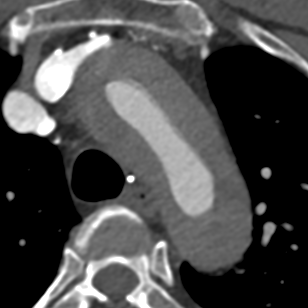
CT angiography of the upper chest, axial slice.
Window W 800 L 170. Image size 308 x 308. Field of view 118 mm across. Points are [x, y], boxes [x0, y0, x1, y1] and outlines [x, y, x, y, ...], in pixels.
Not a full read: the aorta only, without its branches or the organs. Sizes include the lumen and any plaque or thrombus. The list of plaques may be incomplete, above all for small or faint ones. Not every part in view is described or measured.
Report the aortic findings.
Aortic arch outline [115, 43, 145, 47, 176, 73, 208, 112, 238, 165, 247, 189, 252, 225, 250, 246, 232, 262, 222, 267, 203, 267, 190, 260, 172, 240, 162, 221, 155, 189, 104, 146, 78, 116, 73, 104, 73, 92, 81, 65, 97, 49]: dissection, cut lengthwise, about 38 mm wide. True lumen: [190, 183], about 330 HU. False lumen: [217, 236], near 90 HU.